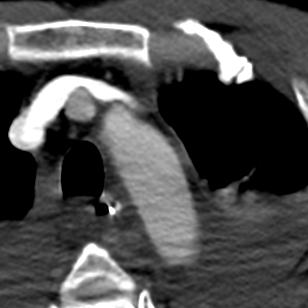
CT angiography of the upper chest, axial slice.
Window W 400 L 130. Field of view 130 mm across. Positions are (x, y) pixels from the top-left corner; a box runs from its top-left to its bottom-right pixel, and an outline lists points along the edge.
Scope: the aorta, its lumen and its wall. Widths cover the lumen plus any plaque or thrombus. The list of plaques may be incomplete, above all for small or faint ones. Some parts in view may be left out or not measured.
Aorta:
Aortic arch outline (106, 121) (135, 123) (143, 128) (155, 129) (178, 155) (186, 188) (197, 215) (197, 238) (194, 241) (196, 255) (189, 264) (170, 264) (157, 251) (144, 228) (144, 220) (136, 212) (131, 195) (123, 185) (122, 177) (117, 173) (109, 147) (100, 138) (100, 131): single lumen, without aneurysm or stenosis, seen along its length, about 25 mm in width.
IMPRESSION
In the parts described, no aneurysm, dissection or stenosis here.